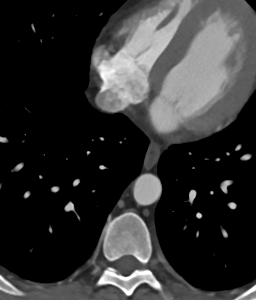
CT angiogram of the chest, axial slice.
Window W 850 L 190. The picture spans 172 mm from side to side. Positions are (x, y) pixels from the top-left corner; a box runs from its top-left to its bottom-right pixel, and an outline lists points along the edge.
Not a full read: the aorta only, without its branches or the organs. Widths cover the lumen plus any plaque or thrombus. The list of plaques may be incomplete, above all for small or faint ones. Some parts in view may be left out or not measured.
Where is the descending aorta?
(134, 174)-(160, 204).
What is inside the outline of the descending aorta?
Contrast-filled lumen: about 330 HU.
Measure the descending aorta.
Measuring 21 by 18 mm.
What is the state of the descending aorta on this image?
Not aneurysmal, dissected or narrowed.